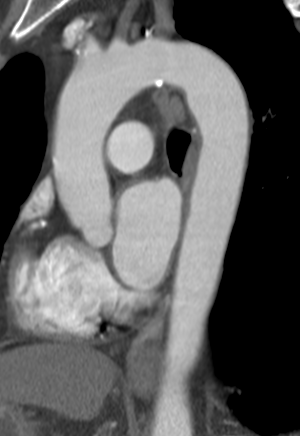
CT angiogram, oblique sagittal view along the aortic arch.
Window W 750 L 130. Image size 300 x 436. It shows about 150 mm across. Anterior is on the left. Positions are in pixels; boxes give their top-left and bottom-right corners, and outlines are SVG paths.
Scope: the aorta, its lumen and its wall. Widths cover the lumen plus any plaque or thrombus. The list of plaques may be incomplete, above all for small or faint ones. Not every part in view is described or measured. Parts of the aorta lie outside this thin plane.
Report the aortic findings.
Aorta from the ascending part to the descending thoracic part x1=53 y1=32 x2=250 y2=435: not aneurysmal, dissected or narrowed, up to about 32 mm wide on this picture. Non-calcified plaque or thrombus: outline M157 398L159 400L154 420L156 425L153 434L149 435L151 400Z; (x=164, y=369); outline M189 367L192 368V379L188 388L190 398L194 400L193 435L190 433L189 415L183 401L185 395L182 393V377Z. Calcified plaque: (x=159, y=83).